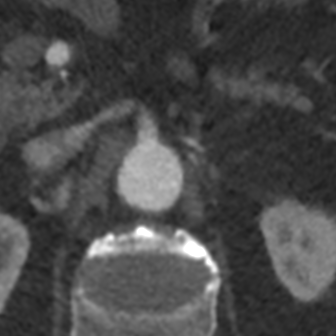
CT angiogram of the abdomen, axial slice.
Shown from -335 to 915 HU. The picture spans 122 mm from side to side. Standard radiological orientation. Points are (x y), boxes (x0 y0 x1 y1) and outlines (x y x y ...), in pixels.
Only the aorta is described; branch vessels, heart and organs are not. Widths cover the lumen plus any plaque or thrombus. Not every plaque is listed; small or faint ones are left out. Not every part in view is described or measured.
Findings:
Abdominal aorta outline (147 138 155 138 166 147 181 167 181 190 164 209 142 209 131 205 118 190 123 158): no aneurysm, dissection or stenosis, diameter about 25 mm.
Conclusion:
No aneurysm, dissection or stenosis here.